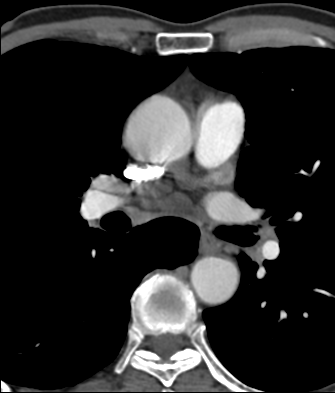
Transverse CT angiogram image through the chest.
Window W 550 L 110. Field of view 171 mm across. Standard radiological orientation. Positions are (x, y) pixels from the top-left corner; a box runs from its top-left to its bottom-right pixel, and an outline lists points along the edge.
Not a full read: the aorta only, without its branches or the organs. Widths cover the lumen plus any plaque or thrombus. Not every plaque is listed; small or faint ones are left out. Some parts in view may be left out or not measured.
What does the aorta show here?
Ascending aorta: outline (155, 97) (171, 100) (182, 110) (189, 122) (189, 148) (181, 156) (168, 163) (154, 163) (148, 159) (140, 159) (132, 149) (127, 135) (130, 122)
- finding: not aneurysmal, dissected or narrowed
- size: 34 x 32 mm
Descending thoracic aorta: outline (206, 258) (218, 258) (229, 262) (236, 273) (236, 281) (231, 292) (225, 298) (215, 302) (204, 300) (198, 294) (193, 283) (194, 267)
- finding: no aneurysm, dissection or stenosis
- size: measuring 23 by 22 mm